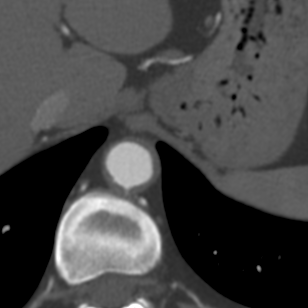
Axial CT angiography image of the chest.
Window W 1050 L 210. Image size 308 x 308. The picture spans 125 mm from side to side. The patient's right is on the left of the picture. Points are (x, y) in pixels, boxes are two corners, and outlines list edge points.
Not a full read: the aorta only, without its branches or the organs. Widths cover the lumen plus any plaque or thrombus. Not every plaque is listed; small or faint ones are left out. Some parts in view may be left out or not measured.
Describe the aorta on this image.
Descending thoracic aorta (102, 137)-(157, 192): not aneurysmal, dissected or narrowed, measuring 24 by 23 mm. Lumen: outline (121, 142) (141, 145) (151, 155) (151, 177) (128, 190) (114, 182) (106, 169) (109, 150). Non-calcified plaque or thrombus: outline (103, 168) (111, 176) (111, 180) (123, 188) (123, 192) (111, 189) (106, 184) (102, 176), along the right posterior wall; (136, 189), on the left posterior side; outline (121, 137) (141, 137) (152, 145) (157, 157) (156, 176) (153, 175) (150, 152) (134, 141) (116, 143) (115, 140), along the left anterior wall.